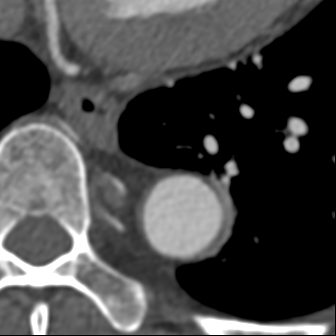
Transverse CT angiogram image through the chest.
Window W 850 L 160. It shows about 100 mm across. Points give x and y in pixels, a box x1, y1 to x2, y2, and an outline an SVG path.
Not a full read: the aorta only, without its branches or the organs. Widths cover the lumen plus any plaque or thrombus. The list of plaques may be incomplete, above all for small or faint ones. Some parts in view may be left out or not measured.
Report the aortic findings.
[{"segment": "descending aorta", "location": "x1=143 y1=177 x2=221 y2=257", "finding": "no aneurysm, dissection or stenosis", "size": "about 24 mm across"}]